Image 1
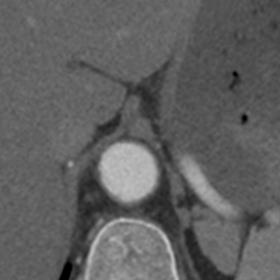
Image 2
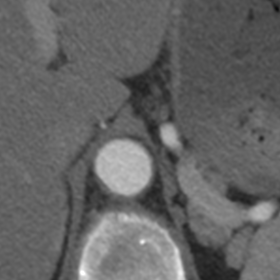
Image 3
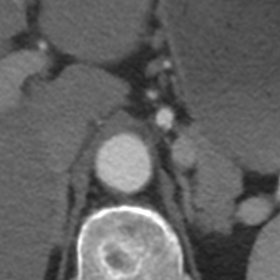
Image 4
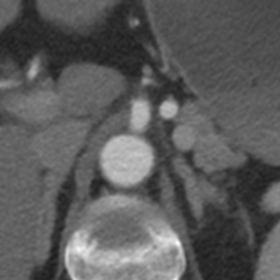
Axial CT angiography series of the aorta from top to bottom.
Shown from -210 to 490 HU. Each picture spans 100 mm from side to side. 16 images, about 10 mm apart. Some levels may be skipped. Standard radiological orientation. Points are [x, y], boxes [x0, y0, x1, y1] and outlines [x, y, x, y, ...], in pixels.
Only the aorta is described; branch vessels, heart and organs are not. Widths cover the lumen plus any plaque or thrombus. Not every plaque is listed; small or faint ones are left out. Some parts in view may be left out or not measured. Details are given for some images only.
Image 1. Aorta [101, 144, 156, 199]: single lumen, without aneurysm or stenosis, about 20 mm across.
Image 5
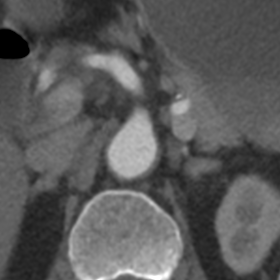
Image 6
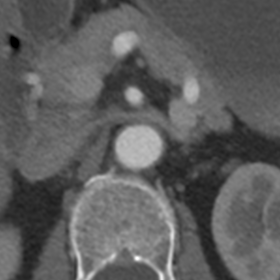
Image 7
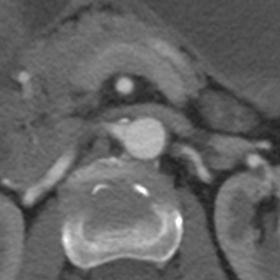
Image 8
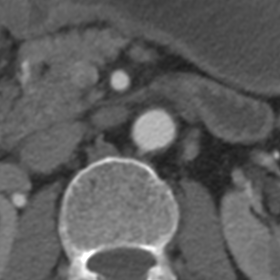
Image 7. Abdominal aorta [123, 119, 163, 158]: not aneurysmal, dissected or narrowed, about 15 mm across.
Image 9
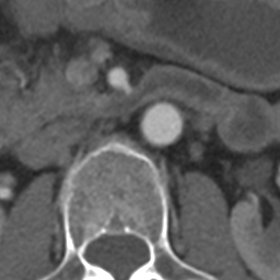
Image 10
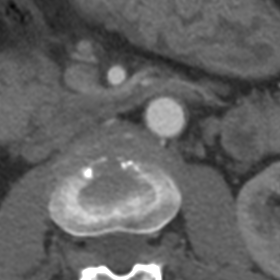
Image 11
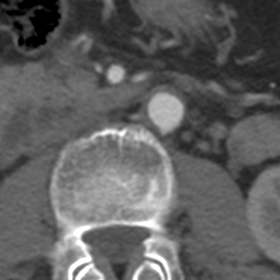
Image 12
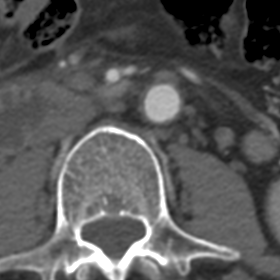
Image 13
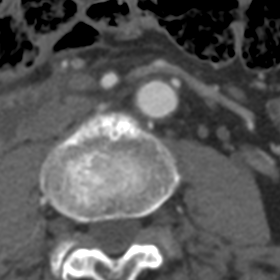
Image 12. Abdominal aorta [146, 86, 178, 120]: single lumen, without aneurysm or stenosis, diameter about 13 mm.
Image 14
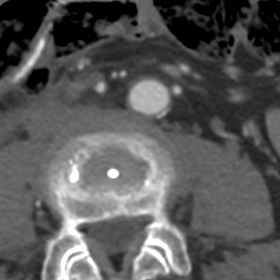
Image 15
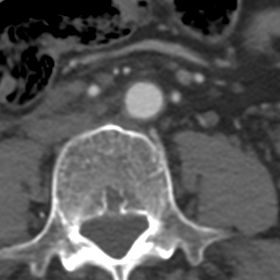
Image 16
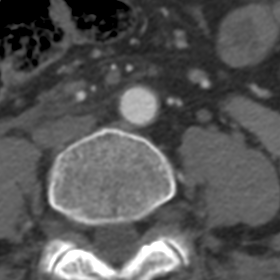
Image 14. Abdominal aorta [131, 80, 167, 113]: single lumen, without aneurysm or stenosis, about 13 mm across.
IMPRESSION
No aneurysm, dissection or stenosis on these images.